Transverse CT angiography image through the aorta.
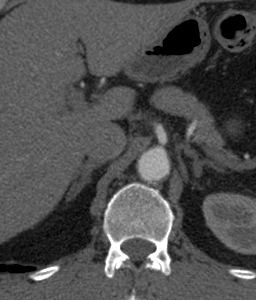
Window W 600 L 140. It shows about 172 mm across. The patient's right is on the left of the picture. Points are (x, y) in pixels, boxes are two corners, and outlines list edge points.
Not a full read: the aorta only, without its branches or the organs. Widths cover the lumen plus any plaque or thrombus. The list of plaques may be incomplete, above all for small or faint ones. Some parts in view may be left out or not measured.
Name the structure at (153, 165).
Patent lumen of the aorta.
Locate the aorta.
(138, 148)-(169, 183).
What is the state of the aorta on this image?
Not aneurysmal, dissected or narrowed.
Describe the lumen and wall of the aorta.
Patent lumen: near 230 HU.
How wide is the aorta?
Measuring 24 by 21 mm.